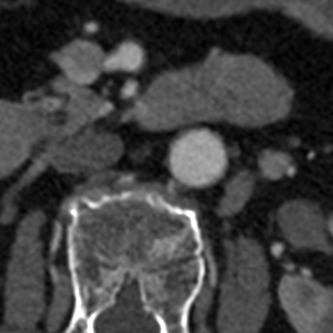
CT angiography of the abdomen, axial slice.
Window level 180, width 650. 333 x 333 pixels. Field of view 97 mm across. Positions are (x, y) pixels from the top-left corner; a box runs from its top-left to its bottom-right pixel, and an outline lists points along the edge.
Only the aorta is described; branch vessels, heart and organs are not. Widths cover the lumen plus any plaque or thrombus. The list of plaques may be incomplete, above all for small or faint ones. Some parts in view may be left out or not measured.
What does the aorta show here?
Abdominal aorta: (170, 129)-(224, 186)
- finding: single lumen, without aneurysm or stenosis
- size: about 16 mm across
- lumen: near 260 HU